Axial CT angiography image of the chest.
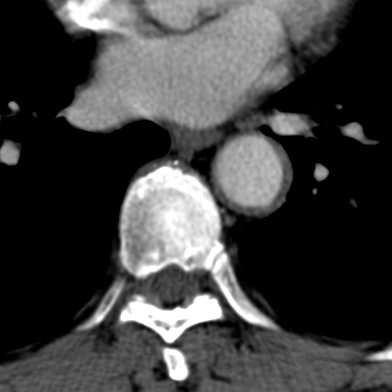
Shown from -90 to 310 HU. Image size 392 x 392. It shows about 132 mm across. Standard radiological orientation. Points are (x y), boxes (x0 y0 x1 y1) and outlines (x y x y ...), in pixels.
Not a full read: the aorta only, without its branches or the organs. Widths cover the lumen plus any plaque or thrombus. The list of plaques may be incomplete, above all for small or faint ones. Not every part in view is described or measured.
Aorta:
Descending thoracic aorta (213 135 290 213): not aneurysmal, dissected or narrowed, about 27 mm across. Patent lumen: outline (252 136 262 137 272 147 282 167 280 187 268 205 243 205 231 199 217 175 217 163 225 148 241 137), about 180 HU. Non-calcified plaque or thrombus: outline (274 143 284 149 290 161 288 194 266 213 235 211 223 201 215 185 220 184 231 200 243 206 268 206 283 179 283 167 273 149), on the left posterior side.
IMPRESSION
No aneurysm, dissection or stenosis here. Atherosclerosis, with non-calcified plaque or thrombus.